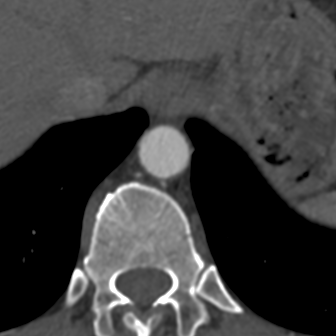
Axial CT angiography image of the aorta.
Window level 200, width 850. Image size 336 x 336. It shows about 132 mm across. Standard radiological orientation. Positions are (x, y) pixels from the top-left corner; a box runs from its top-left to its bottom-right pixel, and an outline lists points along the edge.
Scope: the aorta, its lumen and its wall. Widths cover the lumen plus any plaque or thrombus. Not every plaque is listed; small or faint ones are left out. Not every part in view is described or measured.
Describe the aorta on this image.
Aorta outline (157, 127) (171, 127) (187, 145) (185, 165) (169, 176) (157, 176) (141, 163) (141, 140): unremarkable, diameter about 19 mm. Lumen: near 330 HU.